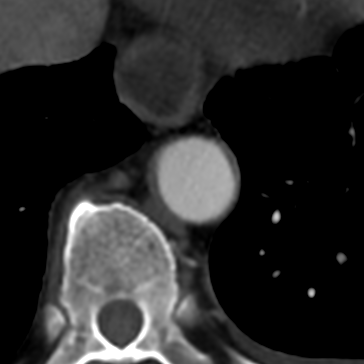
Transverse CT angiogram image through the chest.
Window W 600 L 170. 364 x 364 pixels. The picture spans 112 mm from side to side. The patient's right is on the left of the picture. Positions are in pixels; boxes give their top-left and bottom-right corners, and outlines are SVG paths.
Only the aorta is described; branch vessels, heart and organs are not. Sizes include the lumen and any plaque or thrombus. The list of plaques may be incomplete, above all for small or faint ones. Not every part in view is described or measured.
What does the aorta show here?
[{"segment": "descending thoracic aorta", "location": "x1=158 y1=139 x2=233 y2=220", "finding": "single lumen, without aneurysm or stenosis", "size": "diameter about 24 mm", "contrast-filled lumen": "about 260 HU"}]